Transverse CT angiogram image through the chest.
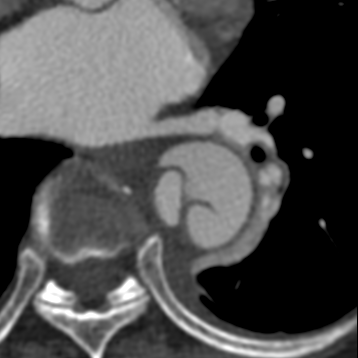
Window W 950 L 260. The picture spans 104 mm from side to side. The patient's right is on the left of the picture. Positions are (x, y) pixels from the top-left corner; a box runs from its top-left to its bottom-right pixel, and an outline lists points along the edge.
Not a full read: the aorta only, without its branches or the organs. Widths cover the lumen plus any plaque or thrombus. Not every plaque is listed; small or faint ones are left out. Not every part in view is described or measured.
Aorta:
Descending aorta outline (187, 143) (213, 143) (230, 150) (242, 162) (254, 191) (247, 218) (219, 246) (200, 246) (189, 237) (177, 237) (156, 204) (144, 195) (144, 181) (160, 160) (170, 150): dissection, about 30 mm across. True lumen: outline (168, 171) (175, 171) (180, 197) (178, 222) (173, 225) (160, 215) (156, 204) (156, 187), on the right side. False lumen: (217, 176), on the left anterior side, about 340 HU.
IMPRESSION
Dissection of the descending aorta.